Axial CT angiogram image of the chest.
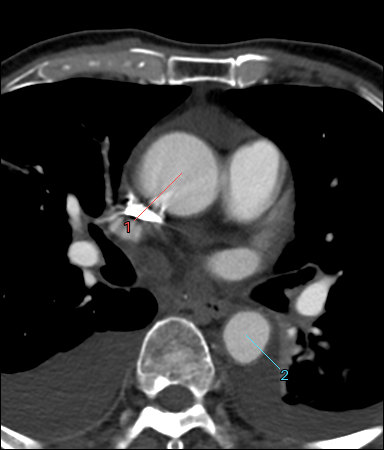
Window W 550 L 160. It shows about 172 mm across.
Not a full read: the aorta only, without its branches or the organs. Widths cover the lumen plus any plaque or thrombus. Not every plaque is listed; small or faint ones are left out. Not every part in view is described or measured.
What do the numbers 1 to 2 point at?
1. Contrast-filled lumen of the proximal ascending aorta.
2. Contrast-filled lumen of the descending aorta.
Borderline calibre of the proximal ascending aorta.